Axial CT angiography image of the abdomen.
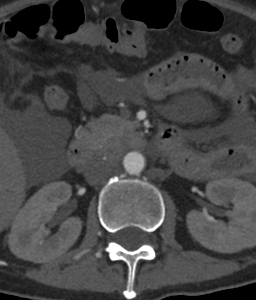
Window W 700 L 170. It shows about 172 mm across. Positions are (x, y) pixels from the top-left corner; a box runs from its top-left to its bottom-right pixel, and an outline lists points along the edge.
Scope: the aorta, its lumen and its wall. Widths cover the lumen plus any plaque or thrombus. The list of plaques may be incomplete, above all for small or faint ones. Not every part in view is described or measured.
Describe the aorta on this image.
Abdominal aorta outline (131, 152) (139, 153) (143, 158) (143, 166) (137, 173) (130, 173) (124, 166) (125, 156): unremarkable, about 14 mm across.